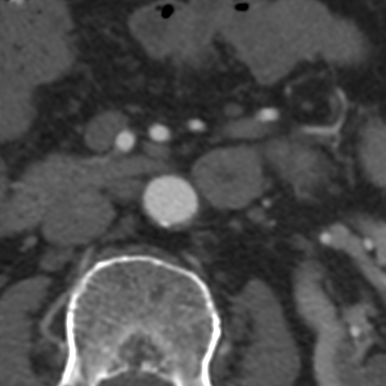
Transverse CT angiography image through the abdomen.
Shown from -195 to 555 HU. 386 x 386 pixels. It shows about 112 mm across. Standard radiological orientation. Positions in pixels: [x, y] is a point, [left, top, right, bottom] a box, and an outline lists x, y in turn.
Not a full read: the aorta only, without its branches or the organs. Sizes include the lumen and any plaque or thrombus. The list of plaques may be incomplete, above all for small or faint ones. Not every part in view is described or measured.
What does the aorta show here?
Abdominal aorta outline [165, 177, 180, 179, 195, 196, 195, 210, 172, 224, 162, 224, 145, 205, 148, 187]: not aneurysmal, dissected or narrowed, about 14 mm across. Patent lumen: about 320 HU.